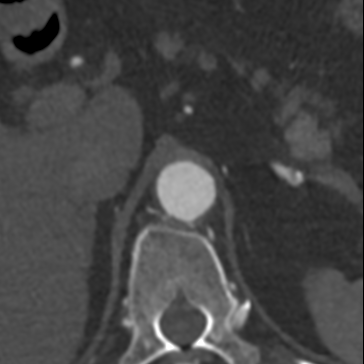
Transverse CT angiogram image through the aorta.
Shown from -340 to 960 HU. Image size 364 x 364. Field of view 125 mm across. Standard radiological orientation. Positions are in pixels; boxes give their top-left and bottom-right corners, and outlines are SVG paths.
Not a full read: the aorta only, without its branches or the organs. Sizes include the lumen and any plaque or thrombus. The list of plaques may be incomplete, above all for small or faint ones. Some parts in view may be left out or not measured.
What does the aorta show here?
Aorta: x1=158 y1=160 x2=215 y2=221
- finding: single lumen, without aneurysm or stenosis
- size: about 21 mm across
- lumen: about 540 HU